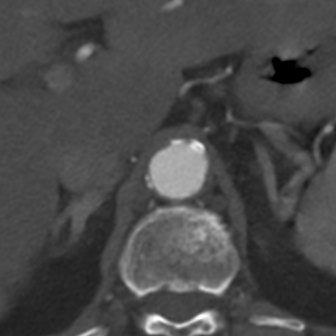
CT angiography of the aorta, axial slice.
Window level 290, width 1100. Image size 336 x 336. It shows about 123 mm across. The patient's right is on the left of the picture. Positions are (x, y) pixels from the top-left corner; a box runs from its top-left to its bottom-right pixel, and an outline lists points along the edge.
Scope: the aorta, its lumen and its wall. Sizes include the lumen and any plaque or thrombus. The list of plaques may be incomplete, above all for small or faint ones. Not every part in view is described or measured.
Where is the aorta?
Outline (176, 137) (200, 139) (205, 144) (202, 185) (183, 198) (162, 195) (146, 185) (150, 161) (170, 139).
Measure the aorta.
Measuring 25 by 20 mm.
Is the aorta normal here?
No aneurysm, dissection or stenosis.
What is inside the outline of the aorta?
Lumen: near 470 HU. Calcified plaque: (199, 145), along the left anterior wall.